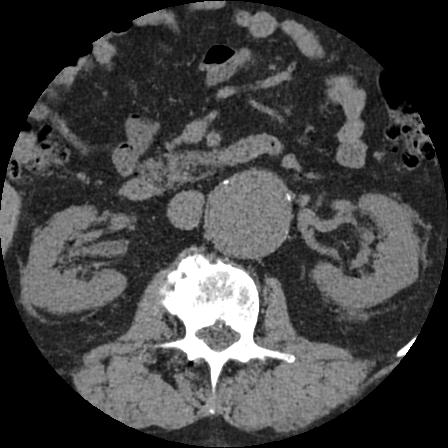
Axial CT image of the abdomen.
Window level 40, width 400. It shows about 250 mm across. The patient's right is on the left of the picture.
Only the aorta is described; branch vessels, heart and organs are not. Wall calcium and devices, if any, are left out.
In view: abdominal aorta.
Non-contrast CT. The aortic blood measures about 40 HU.